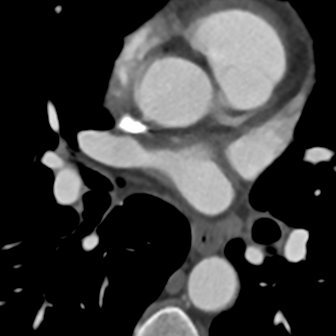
Axial CT angiogram image of the chest.
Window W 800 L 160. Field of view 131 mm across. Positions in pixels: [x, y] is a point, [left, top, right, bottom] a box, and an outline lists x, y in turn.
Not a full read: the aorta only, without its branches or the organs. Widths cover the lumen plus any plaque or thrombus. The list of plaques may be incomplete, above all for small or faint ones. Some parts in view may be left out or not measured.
Aorta:
Proximal ascending aorta [134, 57, 212, 127]: not aneurysmal, dissected or narrowed, diameter about 29 mm.
Descending aorta [188, 257, 235, 310]: not aneurysmal, dissected or narrowed, about 20 mm across. Patent lumen: about 340 HU.
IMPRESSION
No aneurysm, dissection or stenosis here.